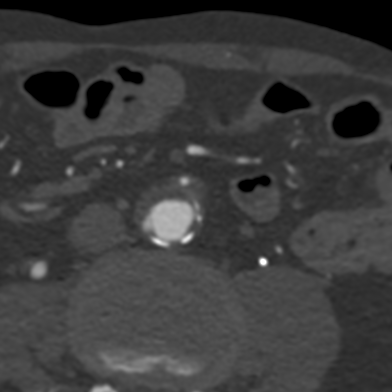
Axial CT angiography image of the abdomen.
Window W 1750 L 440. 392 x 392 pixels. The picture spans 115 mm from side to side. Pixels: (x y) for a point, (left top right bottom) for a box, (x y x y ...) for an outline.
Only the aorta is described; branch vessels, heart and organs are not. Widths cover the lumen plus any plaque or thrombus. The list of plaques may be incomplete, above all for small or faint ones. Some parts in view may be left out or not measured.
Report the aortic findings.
Abdominal aorta (134 182 201 247): wall thickened by plaque or thrombus, with at most mild narrowing of the lumen, 21 x 19 mm. Lumen: outline (162 200 184 200 196 213 187 230 174 241 143 230 150 208), 45% of the cross-section. Non-calcified wall material: outline (150 182 180 182 194 198 190 202 157 201 138 225 134 221 134 198), on the right anterior side, near 60 HU. Wall calcification: (158 241), along the posterior wall; (187 238), on the left posterior side.